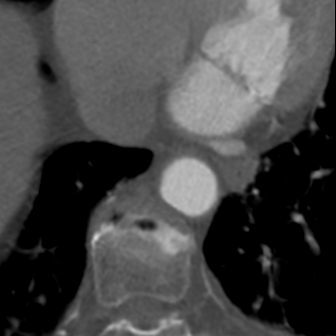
Axial CT angiogram image of the aorta.
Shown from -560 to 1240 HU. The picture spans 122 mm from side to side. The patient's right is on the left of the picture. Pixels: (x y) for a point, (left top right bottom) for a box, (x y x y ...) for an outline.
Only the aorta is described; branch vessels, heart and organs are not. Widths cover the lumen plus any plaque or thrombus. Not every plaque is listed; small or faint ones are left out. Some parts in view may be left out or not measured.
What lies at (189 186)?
Patent lumen of the aorta.
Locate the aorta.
(161 157 217 215).
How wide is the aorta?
22 x 20 mm.
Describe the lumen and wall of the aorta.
Patent lumen: near 710 HU.
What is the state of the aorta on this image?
Single lumen, without aneurysm or stenosis.